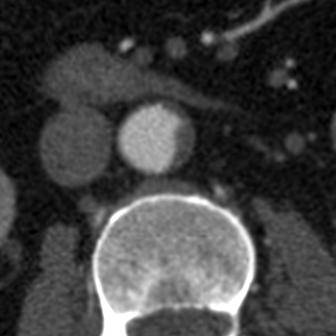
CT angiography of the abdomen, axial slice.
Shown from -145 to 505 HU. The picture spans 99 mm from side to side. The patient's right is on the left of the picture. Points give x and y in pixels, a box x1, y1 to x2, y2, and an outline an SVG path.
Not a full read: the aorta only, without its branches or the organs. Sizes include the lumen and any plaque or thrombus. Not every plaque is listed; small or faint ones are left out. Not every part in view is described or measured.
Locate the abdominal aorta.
x1=121 y1=105 x2=193 y2=170.
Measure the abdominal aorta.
Diameter about 21 mm.
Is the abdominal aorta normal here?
No aneurysm, dissection or stenosis.
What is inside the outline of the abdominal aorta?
Patent lumen: (x=149, y=138). Non-calcified wall material: outline M182 115L191 124L193 144L186 158L173 167L170 164Z, on the left side.